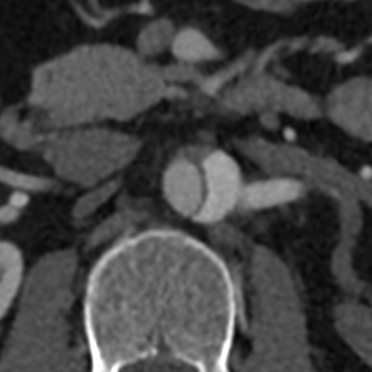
Transverse CT angiogram image through the abdomen.
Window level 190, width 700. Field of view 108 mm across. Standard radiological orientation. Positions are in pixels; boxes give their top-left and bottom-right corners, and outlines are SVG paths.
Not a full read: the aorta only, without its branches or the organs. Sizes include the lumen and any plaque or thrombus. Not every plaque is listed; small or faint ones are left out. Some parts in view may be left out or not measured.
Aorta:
Abdominal aorta x1=163 y1=146 x2=242 y2=221: dissection, about 23 mm across. True lumen: outline M182 160L194 165L199 177L201 200L188 213L177 210L165 191V172Z, on the right side. False lumen: outline M216 151L233 160L242 189L240 200L213 220L206 217L203 206L216 191L209 189L213 179L204 174L202 161Z, on the left side, near 270 HU. Non-calcified plaque or thrombus: outline M189 146H207L211 150L201 161V176L194 164L171 159Z, on the anterior side, near 60 HU.
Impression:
Dissection of the abdominal aorta.